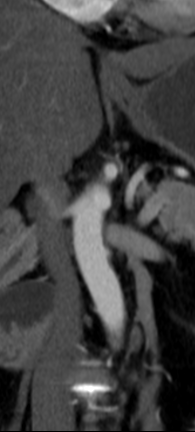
Coronal CT angiogram reformat of the abdominal aorta.
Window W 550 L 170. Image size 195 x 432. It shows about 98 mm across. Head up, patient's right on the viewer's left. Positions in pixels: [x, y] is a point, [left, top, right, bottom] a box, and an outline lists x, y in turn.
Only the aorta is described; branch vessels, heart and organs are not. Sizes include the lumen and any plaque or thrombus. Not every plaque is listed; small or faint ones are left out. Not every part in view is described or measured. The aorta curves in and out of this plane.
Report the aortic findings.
[{"segment": "abdominal aorta", "location": "outline [93, 186, 103, 186, 107, 189, 109, 196, 109, 206, 102, 212, 100, 232, 102, 244, 108, 251, 107, 263, 119, 285, 123, 304, 122, 323, 117, 335, 112, 335, 105, 325, 81, 271, 74, 246, 74, 218, 68, 213, 69, 208]", "finding": "normal", "size": "cut off-center by this plane"}]